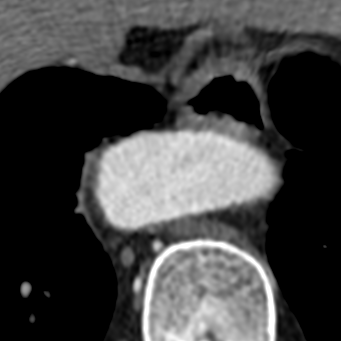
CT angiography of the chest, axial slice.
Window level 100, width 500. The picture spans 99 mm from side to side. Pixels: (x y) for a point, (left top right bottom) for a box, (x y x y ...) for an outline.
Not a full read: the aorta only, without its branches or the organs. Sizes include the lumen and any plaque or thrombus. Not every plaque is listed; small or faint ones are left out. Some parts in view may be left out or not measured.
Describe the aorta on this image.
Descending aorta (98 132 270 227): single lumen, without aneurysm or stenosis, cut lengthwise, about 25 mm wide.